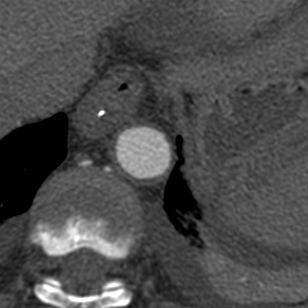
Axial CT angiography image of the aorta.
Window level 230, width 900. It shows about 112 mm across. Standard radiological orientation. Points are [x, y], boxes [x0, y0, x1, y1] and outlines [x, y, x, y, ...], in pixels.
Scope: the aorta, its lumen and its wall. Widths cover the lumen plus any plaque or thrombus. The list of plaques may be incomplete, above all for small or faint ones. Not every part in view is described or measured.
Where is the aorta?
[116, 128, 168, 177].
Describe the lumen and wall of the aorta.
Contrast-filled lumen: near 360 HU.
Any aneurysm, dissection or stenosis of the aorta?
Not aneurysmal, dissected or narrowed.
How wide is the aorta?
20 x 18 mm.